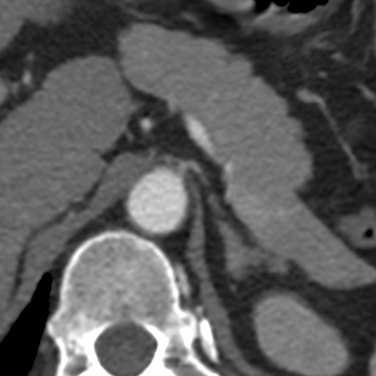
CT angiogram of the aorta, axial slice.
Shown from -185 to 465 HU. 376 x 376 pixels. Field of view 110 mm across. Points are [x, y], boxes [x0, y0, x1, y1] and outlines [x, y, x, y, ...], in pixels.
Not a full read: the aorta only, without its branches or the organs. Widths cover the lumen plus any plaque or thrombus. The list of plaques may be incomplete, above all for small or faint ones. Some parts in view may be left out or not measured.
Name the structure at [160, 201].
Patent lumen of the aorta.
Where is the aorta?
[130, 174, 184, 230].
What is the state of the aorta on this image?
Unremarkable.
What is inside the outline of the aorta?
Patent lumen: near 310 HU.
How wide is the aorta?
Diameter about 16 mm.